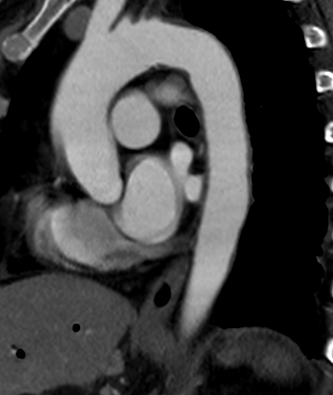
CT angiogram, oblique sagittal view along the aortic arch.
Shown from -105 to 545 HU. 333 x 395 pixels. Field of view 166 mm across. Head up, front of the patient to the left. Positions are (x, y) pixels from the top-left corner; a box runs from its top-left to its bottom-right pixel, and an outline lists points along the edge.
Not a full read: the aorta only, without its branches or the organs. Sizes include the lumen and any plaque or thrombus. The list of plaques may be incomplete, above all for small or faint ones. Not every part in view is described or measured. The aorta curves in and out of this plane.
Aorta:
Aorta from the ascending part to the descending thoracic part outline (142, 20) (211, 37) (228, 58) (239, 92) (246, 197) (235, 254) (192, 322) (188, 293) (211, 166) (204, 105) (191, 73) (162, 61) (113, 91) (103, 118) (117, 176) (76, 176) (54, 124) (61, 83) (87, 31): no aneurysm, dissection or stenosis, up to about 28 mm wide on this picture.
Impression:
No aneurysm, dissection or stenosis here.